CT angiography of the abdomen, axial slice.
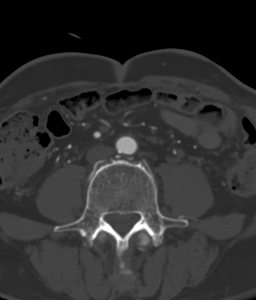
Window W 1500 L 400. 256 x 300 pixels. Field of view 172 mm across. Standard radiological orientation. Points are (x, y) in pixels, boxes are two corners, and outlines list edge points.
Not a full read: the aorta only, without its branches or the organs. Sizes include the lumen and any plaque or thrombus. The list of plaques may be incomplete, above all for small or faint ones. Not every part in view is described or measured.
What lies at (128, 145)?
Contrast-filled lumen of the abdominal aorta.
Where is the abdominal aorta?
Outline (123, 136) (129, 136) (135, 141) (136, 149) (133, 153) (127, 154) (117, 151) (116, 142).
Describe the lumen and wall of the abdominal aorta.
Contrast-filled lumen: near 620 HU. Calcified plaque: (120, 150), along the right posterior wall.
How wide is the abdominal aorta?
Diameter about 14 mm.
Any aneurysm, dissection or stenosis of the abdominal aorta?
No aneurysm, dissection or stenosis.